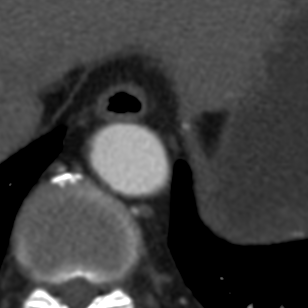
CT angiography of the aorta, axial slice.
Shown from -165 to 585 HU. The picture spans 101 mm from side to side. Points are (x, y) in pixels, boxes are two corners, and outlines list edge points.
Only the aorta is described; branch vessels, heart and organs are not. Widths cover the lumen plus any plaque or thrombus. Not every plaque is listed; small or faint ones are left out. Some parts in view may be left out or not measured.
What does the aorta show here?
Aorta (91, 124)-(167, 195): not aneurysmal, dissected or narrowed, short axis about 22 mm (oblique cut).